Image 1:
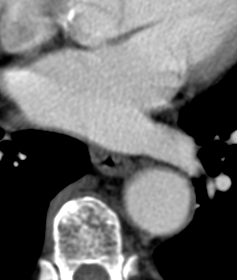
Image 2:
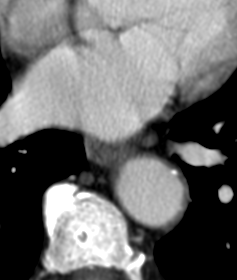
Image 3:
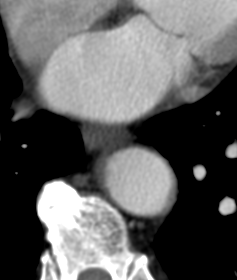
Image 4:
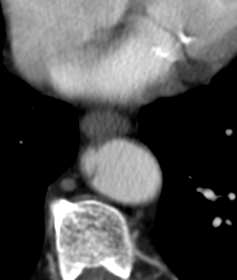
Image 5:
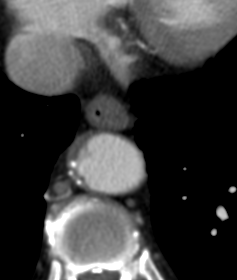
Axial CT angiogram series of the aorta from top to bottom.
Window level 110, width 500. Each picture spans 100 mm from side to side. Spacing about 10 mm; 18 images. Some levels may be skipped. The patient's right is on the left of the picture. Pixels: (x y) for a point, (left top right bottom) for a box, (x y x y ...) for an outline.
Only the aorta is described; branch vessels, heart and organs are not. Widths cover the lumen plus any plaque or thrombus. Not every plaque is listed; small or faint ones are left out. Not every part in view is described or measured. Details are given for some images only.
Image 4. Descending aorta outline (114 140 135 146 153 160 157 170 157 184 151 195 145 199 124 201 114 198 100 190 85 174 85 155 95 145): no aneurysm, dissection or stenosis, short axis about 24 mm (oblique cut). Non-calcified plaque or thrombus: (94 170), on the right side; (96 148), on the right anterior side.
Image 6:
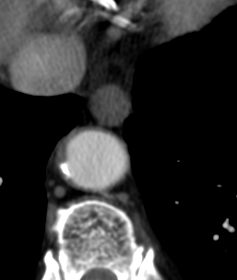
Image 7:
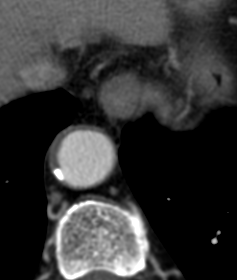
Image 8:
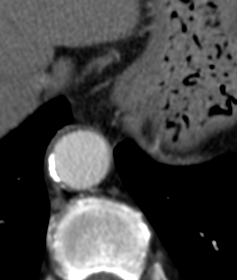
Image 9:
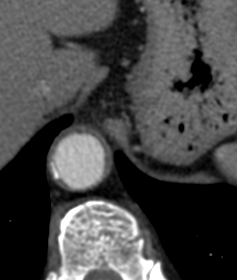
Image 9. Aorta outline (73 135 89 135 102 148 102 170 84 187 73 187 52 171 52 161 60 143): single lumen, without aneurysm or stenosis, 23 x 21 mm.
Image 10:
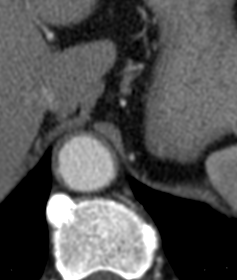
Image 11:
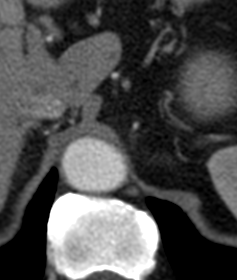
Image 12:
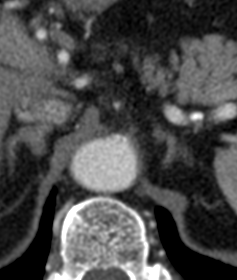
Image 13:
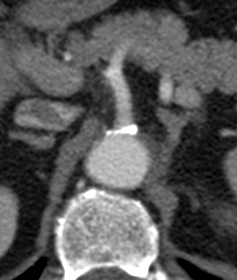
Image 12. Aorta outline (114 135 125 135 129 139 130 150 134 155 135 175 125 187 111 190 97 190 85 185 74 174 74 158 77 152 95 140 105 140): no aneurysm, dissection or stenosis, about 25 mm across.
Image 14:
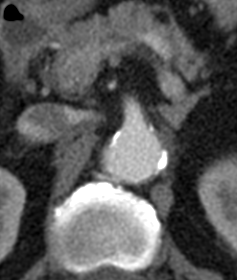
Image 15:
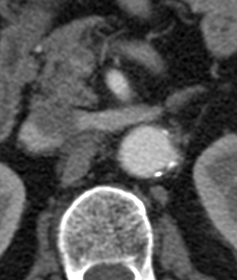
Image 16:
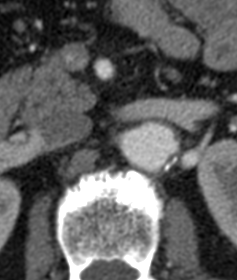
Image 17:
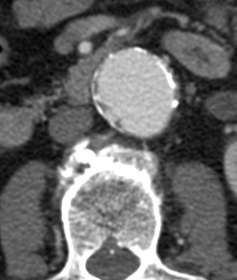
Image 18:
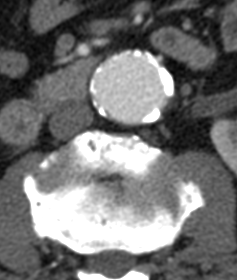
Image 17. Abdominal aorta outline (129 49 144 49 149 54 164 59 172 69 172 79 176 83 175 107 167 116 164 126 157 133 148 136 117 129 96 107 92 96 93 75 101 69 104 61 111 54): aneurysm, measuring 37 by 35 mm. Wall calcification: (139 50), on the anterior side; (171 83), along the left anterior wall; (174 103), on the left side.
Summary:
Aneurysm of the abdominal aorta, seen from images 17 to 18, widest on image 17 (short axis about 35 mm). Calcified plaque and non-calcified plaque or thrombus.